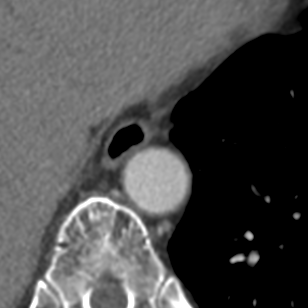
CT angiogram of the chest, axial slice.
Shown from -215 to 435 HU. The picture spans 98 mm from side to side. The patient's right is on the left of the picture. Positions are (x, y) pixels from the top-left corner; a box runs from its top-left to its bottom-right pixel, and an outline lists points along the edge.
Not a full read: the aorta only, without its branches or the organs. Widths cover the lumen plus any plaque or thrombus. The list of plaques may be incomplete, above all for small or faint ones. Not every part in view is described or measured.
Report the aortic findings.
Descending thoracic aorta: (124, 151)-(185, 211)
- finding: single lumen, without aneurysm or stenosis
- size: 20 x 19 mm